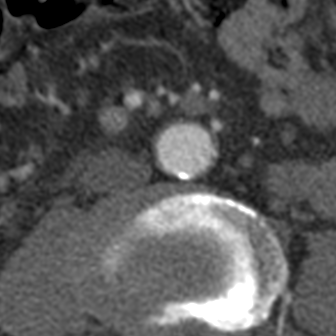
Axial CT angiography image of the abdomen.
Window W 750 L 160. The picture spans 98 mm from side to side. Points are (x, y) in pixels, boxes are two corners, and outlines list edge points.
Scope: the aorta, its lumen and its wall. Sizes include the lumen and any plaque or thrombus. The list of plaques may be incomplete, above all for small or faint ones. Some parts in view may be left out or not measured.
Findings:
Abdominal aorta (153, 119)-(214, 180): single lumen, without aneurysm or stenosis, diameter about 18 mm. Lumen: (184, 149). Calcified plaque: (183, 175), on the posterior side.
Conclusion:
No aneurysm, dissection or stenosis here. Atherosclerosis, with aortic wall calcification.